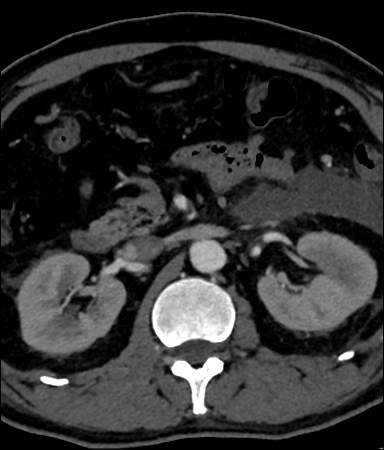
Axial CT angiography image of the abdomen.
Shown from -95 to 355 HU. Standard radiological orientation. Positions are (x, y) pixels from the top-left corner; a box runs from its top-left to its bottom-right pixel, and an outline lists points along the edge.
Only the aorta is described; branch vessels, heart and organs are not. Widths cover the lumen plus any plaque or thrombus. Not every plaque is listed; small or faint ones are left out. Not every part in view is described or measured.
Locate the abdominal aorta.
(192, 240)-(224, 270).
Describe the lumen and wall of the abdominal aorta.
Patent lumen: about 210 HU.
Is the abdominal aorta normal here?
Single lumen, without aneurysm or stenosis.